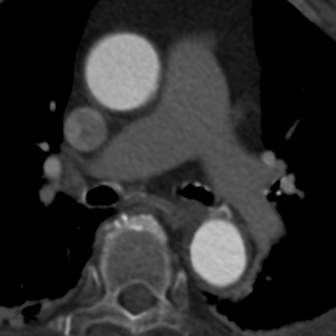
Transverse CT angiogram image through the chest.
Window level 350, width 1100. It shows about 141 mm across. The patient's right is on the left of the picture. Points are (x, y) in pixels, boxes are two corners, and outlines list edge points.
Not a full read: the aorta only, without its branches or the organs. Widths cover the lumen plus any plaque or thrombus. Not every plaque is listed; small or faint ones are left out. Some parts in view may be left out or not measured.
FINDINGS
Ascending aorta outline (118, 33) (143, 37) (155, 50) (160, 63) (160, 85) (157, 90) (144, 105) (129, 110) (112, 110) (102, 105) (91, 94) (86, 81) (89, 52) (99, 40): single lumen, without aneurysm or stenosis, diameter about 32 mm. Contrast-filled lumen: about 520 HU.
Descending aorta outline (205, 213) (222, 213) (228, 216) (240, 229) (243, 244) (251, 256) (251, 272) (232, 291) (212, 291) (203, 287) (194, 280) (183, 261) (183, 238) (189, 226): no aneurysm, dissection or stenosis, about 28 mm wide, cut at a slant. Contrast-filled lumen: outline (215, 216) (231, 222) (238, 229) (246, 254) (243, 272) (225, 287) (217, 287) (203, 279) (193, 269) (189, 259) (189, 245) (196, 230) (207, 219). Non-calcified wall material: outline (205, 213) (213, 213) (213, 216) (203, 221) (195, 230) (188, 245) (188, 259) (192, 269) (207, 283) (215, 286) (217, 291) (197, 283) (183, 261) (183, 238) (189, 226), along the right wall; outline (249, 254) (251, 272) (247, 279) (238, 288) (225, 291) (226, 286) (234, 283) (244, 272), on the left posterior side.
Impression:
No aneurysm, dissection or stenosis here. Non-calcified plaque or thrombus.